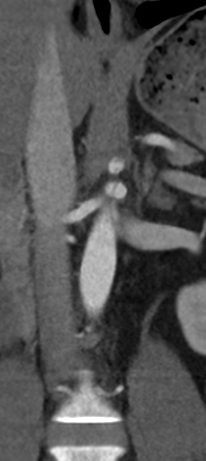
Coronal CT angiography reformat of the abdominal aorta.
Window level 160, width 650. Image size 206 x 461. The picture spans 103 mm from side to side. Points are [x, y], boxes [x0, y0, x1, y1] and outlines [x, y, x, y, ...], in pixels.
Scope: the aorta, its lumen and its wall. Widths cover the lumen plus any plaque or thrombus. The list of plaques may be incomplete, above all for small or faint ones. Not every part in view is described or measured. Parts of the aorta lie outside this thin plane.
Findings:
Abdominal aorta [80, 239, 115, 312]: not aneurysmal, dissected or narrowed, greatest width here about 16 mm.
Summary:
In the parts described, no aneurysm, dissection or stenosis here.